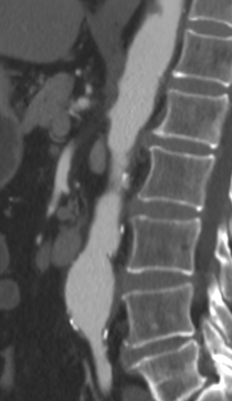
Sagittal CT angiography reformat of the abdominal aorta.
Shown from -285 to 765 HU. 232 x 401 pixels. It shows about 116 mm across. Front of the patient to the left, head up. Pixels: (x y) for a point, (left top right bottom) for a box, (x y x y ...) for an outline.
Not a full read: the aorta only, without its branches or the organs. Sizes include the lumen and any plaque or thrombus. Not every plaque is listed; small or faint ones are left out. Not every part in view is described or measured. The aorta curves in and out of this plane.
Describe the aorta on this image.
Aorta from the descending thoracic part to the abdominal part outline (150 0 183 0 178 22 182 31 165 70 163 91 136 137 138 148 123 194 125 205 120 209 123 231 120 237 119 233 89 233 97 202 109 191 105 186 114 185 108 112 118 97 117 78 124 71 129 42): not aneurysmal, dissected or narrowed, up to about 22 mm wide on this picture. Non-calcified wall material: outline (136 140 139 141 138 148 129 172 125 169 129 163 129 153); outline (150 0 155 0 158 8 152 13 147 13); (161 88). Wall calcification: (124 176).
Abdominal aorta outline (89 234 119 234 115 255 109 262 120 291 117 313 105 335 83 339 73 329 66 311 65 274 87 244): aneurysmal dilatation, up to about 26 mm wide on this picture. Non-calcified wall material: (116 300). Wall calcification: (71 321); (105 334).